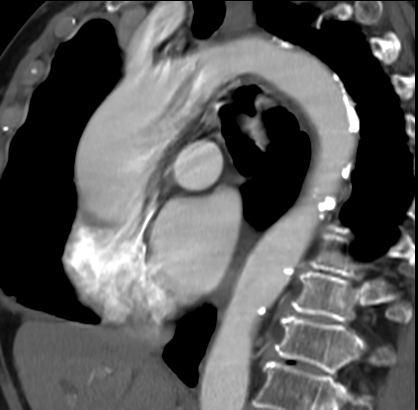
Oblique sagittal (candy-cane) CT angiography reformat of the thoracic aorta.
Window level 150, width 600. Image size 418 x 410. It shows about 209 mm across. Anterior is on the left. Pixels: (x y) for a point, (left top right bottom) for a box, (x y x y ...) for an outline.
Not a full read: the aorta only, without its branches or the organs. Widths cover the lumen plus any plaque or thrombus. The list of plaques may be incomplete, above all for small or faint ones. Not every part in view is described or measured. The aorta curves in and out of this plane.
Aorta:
Aorta from the ascending part to the diaphragm (73 38 360 409): slightly wide in the ascending part (borderline), with no dissection or stenosis, greatest width here about 39 mm. Non-calcified wall material: (306 190); (338 193); (356 145). Wall calcification: (262 310); (284 44); (290 271); (331 203); (345 173); (355 125).
Impression:
Borderline calibre of the ascending aorta. Atherosclerosis, with calcified plaque and non-calcified plaque or thrombus.